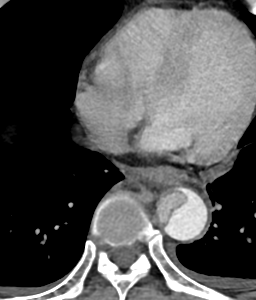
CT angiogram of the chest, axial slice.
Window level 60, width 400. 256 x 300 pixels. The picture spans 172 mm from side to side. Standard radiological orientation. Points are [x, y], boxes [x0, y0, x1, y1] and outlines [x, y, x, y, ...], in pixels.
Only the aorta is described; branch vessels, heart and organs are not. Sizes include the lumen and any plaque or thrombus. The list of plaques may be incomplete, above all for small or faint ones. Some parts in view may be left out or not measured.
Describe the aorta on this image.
Descending aorta: [158, 188, 206, 239]
- finding: dissected, with a true and a false lumen
- size: 35 x 32 mm
- true lumen: [169, 202], along the right anterior wall
- false lumen: outline [182, 188, 194, 192, 202, 200, 206, 208, 206, 221, 203, 228, 197, 235, 188, 239, 174, 238, 164, 229, 171, 220, 172, 212, 179, 208, 184, 203, 184, 199, 187, 198, 184, 196], on the left posterior side, about 210 HU